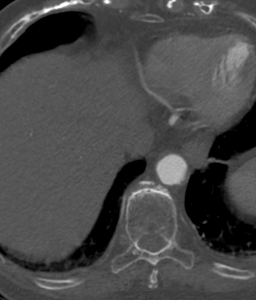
Axial CT angiography image of the aorta.
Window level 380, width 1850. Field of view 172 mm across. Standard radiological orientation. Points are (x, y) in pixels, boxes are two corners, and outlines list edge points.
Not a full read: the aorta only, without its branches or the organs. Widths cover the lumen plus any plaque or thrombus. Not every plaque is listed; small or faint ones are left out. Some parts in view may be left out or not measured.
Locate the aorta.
(156, 154)-(188, 186).
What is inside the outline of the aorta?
Patent lumen: about 720 HU.
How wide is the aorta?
23 x 21 mm.
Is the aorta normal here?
Single lumen, without aneurysm or stenosis.